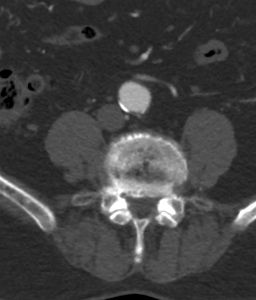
CT angiography of the abdomen, axial slice.
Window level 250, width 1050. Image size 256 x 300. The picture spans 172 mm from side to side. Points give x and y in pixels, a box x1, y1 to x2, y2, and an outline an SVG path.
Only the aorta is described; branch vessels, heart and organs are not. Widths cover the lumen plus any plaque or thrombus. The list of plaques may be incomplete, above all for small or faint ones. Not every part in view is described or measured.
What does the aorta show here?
Abdominal aorta x1=119 y1=82 x2=149 y2=112: single lumen, without aneurysm or stenosis, 22 x 21 mm. Lumen: near 420 HU. Calcified plaque: (x=123, y=107), on the right posterior side.